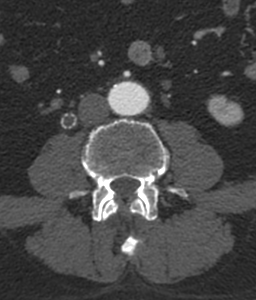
Axial CT angiogram image of the abdomen.
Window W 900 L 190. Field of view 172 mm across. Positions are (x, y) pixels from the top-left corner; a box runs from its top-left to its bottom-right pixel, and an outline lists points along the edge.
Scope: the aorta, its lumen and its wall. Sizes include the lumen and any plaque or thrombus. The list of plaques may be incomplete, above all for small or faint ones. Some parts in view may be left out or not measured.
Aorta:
Abdominal aorta (109, 82)-(148, 114): single lumen, without aneurysm or stenosis, about 25 mm across. Contrast-filled lumen: about 450 HU. Calcified plaque: (115, 86), on the right anterior side.
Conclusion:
No aneurysm, dissection or stenosis here. Atherosclerosis, with calcified plaque.